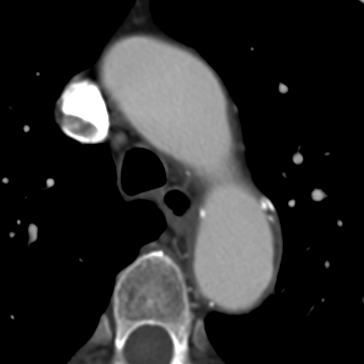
CT angiography of the upper chest, axial slice.
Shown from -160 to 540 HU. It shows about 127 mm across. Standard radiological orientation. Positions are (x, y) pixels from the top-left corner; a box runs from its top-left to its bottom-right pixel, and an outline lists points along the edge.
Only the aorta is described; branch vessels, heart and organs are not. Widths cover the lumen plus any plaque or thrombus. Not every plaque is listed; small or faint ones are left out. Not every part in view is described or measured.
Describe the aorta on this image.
Aortic arch outline (128, 37) (151, 37) (201, 60) (232, 107) (232, 164) (256, 192) (268, 198) (278, 222) (278, 264) (261, 296) (247, 308) (212, 306) (191, 272) (192, 226) (196, 214) (214, 198) (214, 176) (152, 145) (125, 118) (102, 83) (106, 53): no aneurysm, dissection or stenosis, cut lengthwise, about 33 mm wide. Patent lumen: about 290 HU. Calcified plaque: (202, 213); (264, 205).